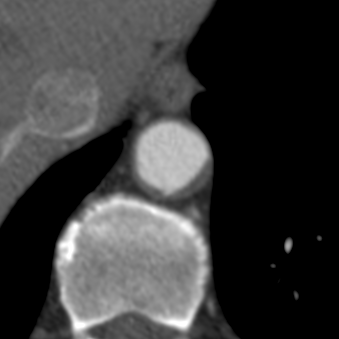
Axial CT angiography image of the chest.
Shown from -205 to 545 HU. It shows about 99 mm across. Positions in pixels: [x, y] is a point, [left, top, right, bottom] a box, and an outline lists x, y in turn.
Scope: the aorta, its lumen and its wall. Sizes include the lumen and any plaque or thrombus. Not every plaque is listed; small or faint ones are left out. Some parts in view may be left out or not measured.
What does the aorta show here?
Descending aorta outline [163, 121, 193, 130, 210, 154, 208, 179, 198, 189, 178, 198, 152, 194, 135, 177, 133, 149, 151, 126]: no aneurysm, dissection or stenosis, measuring 23 by 22 mm. Contrast-filled lumen: outline [163, 121, 193, 130, 208, 150, 208, 158, 198, 173, 180, 189, 154, 187, 137, 172, 140, 137]. Non-calcified wall material: outline [206, 161, 210, 162, 208, 179, 194, 191, 183, 191], along the left posterior wall, about 40 HU.